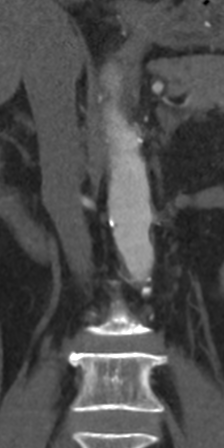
CT angiography of the abdomen, coronal view.
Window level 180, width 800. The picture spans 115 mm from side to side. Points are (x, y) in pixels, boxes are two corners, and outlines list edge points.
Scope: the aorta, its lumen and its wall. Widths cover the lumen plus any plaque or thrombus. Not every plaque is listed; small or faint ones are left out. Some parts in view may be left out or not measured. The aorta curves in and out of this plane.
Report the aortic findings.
Aorta from the diaphragm to the abdominal part outline (109, 106) (114, 106) (126, 126) (141, 138) (137, 155) (147, 170) (153, 220) (148, 225) (154, 247) (146, 272) (150, 280) (129, 278) (120, 260) (115, 229) (108, 222) (113, 179) (108, 172) (113, 170) (114, 142) (107, 131) (113, 122) (107, 115): single lumen, without aneurysm or stenosis, up to about 21 mm wide on this picture. Non-calcified plaque or thrombus: (151, 236), about 40 HU. Calcified plaque: (111, 223); (139, 140).